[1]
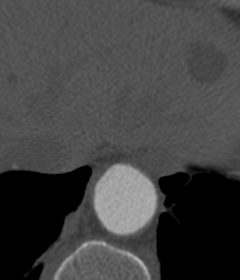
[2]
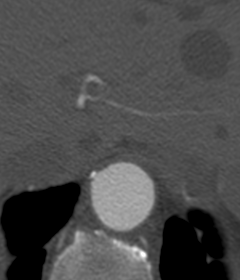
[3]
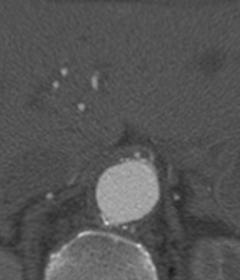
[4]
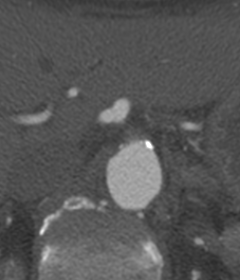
CT angiogram of the aorta, axial stack going downward.
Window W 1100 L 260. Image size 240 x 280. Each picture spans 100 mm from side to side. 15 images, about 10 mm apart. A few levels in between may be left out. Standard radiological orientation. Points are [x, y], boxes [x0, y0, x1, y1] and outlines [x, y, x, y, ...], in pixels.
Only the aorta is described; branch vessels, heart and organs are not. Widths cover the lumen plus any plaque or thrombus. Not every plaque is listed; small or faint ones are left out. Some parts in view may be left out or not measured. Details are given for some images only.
Image 1. Aorta outline [114, 164, 125, 164, 141, 172, 153, 184, 156, 193, 154, 213, 141, 227, 128, 234, 109, 231, 94, 208, 96, 183]: single lumen, without aneurysm or stenosis, about 28 mm across.
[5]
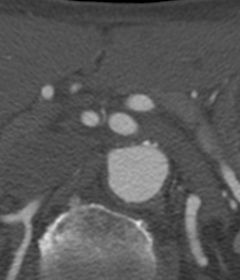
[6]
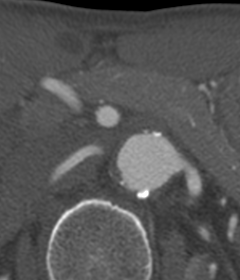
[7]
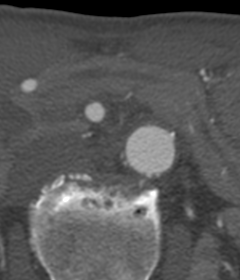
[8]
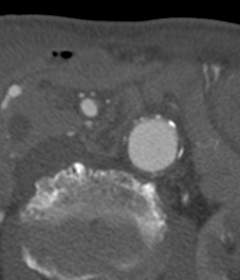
Image 7. Abdominal aorta outline [145, 126, 160, 127, 173, 134, 172, 163, 157, 178, 148, 178, 132, 165, 125, 165, 121, 161, 121, 153, 126, 149, 129, 136, 139, 127]: not aneurysmal, dissected or narrowed, diameter about 22 mm.
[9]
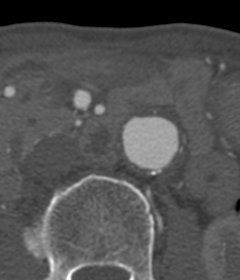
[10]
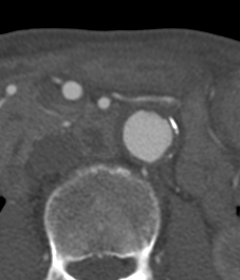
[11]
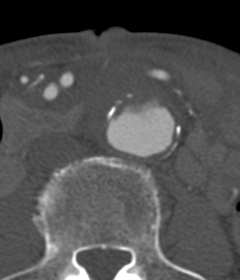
Image 11. Abdominal aorta outline [127, 77, 142, 77, 154, 82, 175, 103, 180, 116, 180, 135, 177, 146, 170, 153, 149, 160, 136, 160, 123, 155, 102, 132, 97, 121, 99, 100, 112, 84]: aneurysm, measuring 38 by 31 mm. Lumen: [143, 132], on the posterior side. Non-calcified wall material: [147, 92], on the anterior side. Calcified plaque: [111, 112], along the right wall; [178, 129], along the left wall.
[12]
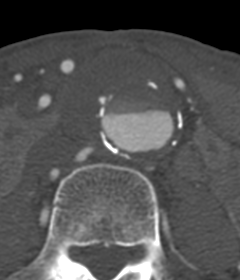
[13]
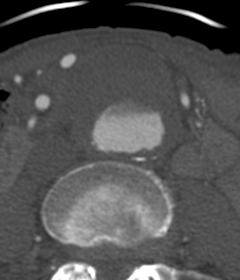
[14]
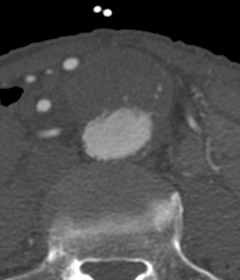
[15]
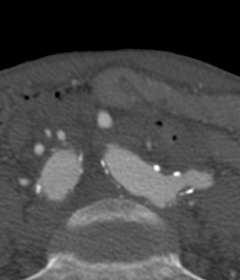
Image 14. Abdominal aorta outline [112, 53, 134, 53, 152, 61, 169, 81, 172, 113, 164, 131, 151, 143, 144, 155, 129, 153, 123, 157, 94, 160, 86, 153, 81, 139, 81, 127, 75, 113, 75, 90, 83, 73, 99, 58]: aneurysmal dilatation, about 41 mm wide, cut at a slant. Lumen: [117, 135], on the posterior side. Non-calcified wall material: [120, 81], along the anterior wall.
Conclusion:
Aneurysm of the abdominal aorta, seen from images 11 to 14, widest on image 12 (short axis about 42 mm). Mild dilatation of the aorta, seen on image 2. Calcified plaque and non-calcified plaque or thrombus.